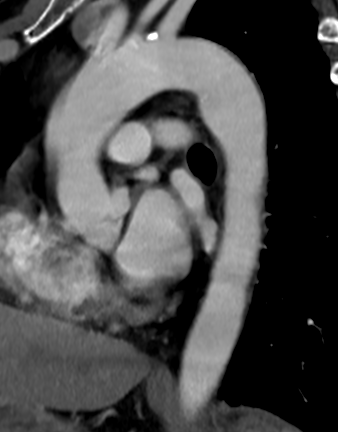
CT angiography, oblique sagittal view along the aortic arch.
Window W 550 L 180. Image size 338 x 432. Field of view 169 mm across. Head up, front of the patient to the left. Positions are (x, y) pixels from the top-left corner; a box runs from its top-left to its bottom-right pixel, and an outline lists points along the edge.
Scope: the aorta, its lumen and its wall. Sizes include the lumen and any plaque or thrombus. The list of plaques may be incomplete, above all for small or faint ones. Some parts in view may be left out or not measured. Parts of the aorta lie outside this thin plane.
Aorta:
Aorta from the ascending part to the descending thoracic part (48, 37)-(270, 412): no aneurysm, dissection or stenosis, greatest width here about 33 mm. Non-calcified plaque or thrombus: (212, 394); outline (265, 170) (270, 175) (269, 185) (266, 187) (268, 201) (261, 208) (266, 210) (268, 216) (263, 233) (260, 235) (256, 197) (261, 191) (259, 187).
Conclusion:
No aneurysm, dissection or stenosis here. Atherosclerosis, with non-calcified plaque or thrombus.